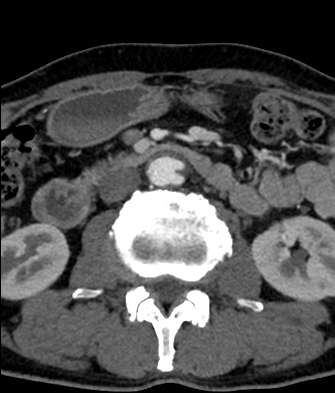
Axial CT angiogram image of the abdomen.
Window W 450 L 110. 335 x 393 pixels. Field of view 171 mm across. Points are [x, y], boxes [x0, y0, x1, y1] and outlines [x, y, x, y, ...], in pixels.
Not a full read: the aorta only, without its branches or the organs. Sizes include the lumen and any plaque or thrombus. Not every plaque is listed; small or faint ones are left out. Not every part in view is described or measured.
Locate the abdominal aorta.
Outline [159, 153, 174, 153, 188, 163, 189, 173, 179, 184, 157, 185, 145, 173, 148, 163].
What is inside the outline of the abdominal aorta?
Lumen: outline [164, 156, 173, 157, 184, 164, 181, 169, 175, 170, 184, 177, 179, 184, 157, 185, 149, 178, 147, 170, 151, 161], about 240 HU. Non-calcified wall material: [185, 171], on the left side, about 20 HU.
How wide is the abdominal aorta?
About 17 mm wide, cut at a slant.
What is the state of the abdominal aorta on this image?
No aneurysm, dissection or stenosis.